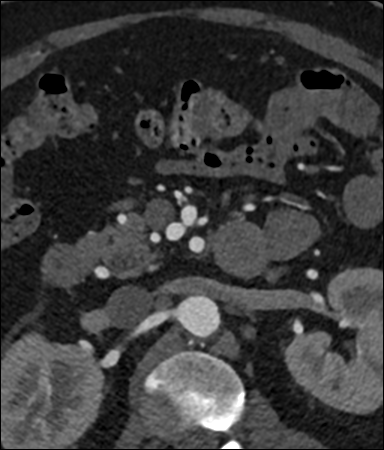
Transverse CT angiogram image through the aorta.
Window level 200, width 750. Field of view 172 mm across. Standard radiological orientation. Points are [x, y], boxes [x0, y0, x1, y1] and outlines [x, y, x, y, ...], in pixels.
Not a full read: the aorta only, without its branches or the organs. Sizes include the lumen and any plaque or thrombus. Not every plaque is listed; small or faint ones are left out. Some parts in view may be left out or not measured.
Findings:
Aorta [174, 294, 219, 336]: single lumen, without aneurysm or stenosis, measuring 21 by 17 mm.
Summary:
No aneurysm, dissection or stenosis here.